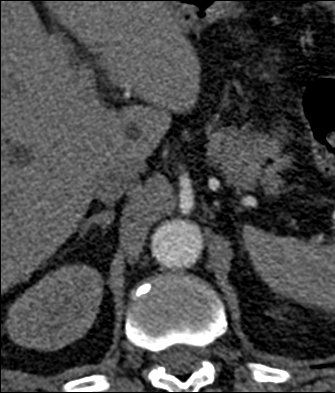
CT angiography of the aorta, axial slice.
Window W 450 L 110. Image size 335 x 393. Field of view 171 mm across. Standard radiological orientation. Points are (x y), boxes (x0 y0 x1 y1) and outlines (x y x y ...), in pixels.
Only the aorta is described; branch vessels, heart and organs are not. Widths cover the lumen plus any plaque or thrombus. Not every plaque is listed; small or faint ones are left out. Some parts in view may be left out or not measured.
Findings:
Aorta outline (173 220 181 220 195 225 202 238 202 247 199 249 197 257 188 266 170 268 152 253 152 236 167 221): single lumen, without aneurysm or stenosis, 26 x 24 mm.
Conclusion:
No aneurysm, dissection or stenosis here.